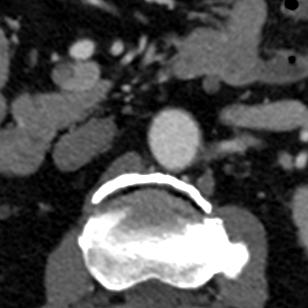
Axial CT angiogram image of the abdomen.
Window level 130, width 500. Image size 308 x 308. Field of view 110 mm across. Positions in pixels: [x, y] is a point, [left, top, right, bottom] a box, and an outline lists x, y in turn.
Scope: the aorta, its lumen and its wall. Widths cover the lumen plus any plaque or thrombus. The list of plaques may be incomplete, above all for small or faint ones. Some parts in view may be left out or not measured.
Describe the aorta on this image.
Abdominal aorta [151, 112, 197, 167]: not aneurysmal, dissected or narrowed, 21 x 17 mm.